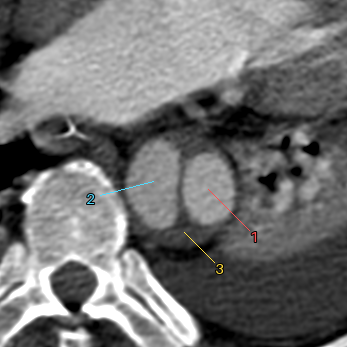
Transverse CT angiogram image through the chest.
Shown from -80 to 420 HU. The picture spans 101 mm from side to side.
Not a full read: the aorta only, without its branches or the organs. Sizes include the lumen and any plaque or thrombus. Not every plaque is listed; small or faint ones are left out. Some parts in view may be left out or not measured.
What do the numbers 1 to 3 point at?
1. True lumen of the descending aorta.
2. False lumen of the descending aorta.
3. Non-calcified wall material in the descending aorta.
Dissection of the descending aorta.